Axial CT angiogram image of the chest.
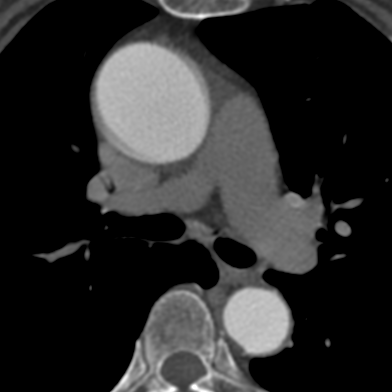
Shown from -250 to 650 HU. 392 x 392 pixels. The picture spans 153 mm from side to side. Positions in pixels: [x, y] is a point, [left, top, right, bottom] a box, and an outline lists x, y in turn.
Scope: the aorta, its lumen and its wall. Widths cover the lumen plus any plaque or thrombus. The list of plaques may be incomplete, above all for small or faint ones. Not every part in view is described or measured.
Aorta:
Ascending aorta [98, 43, 207, 161]: slightly wide (borderline), with no dissection or stenosis, about 39 mm wide, cut at a slant.
Descending aorta [225, 289, 288, 352]: not aneurysmal, dissected or narrowed, about 25 mm across.
IMPRESSION
Borderline calibre of the ascending aorta.